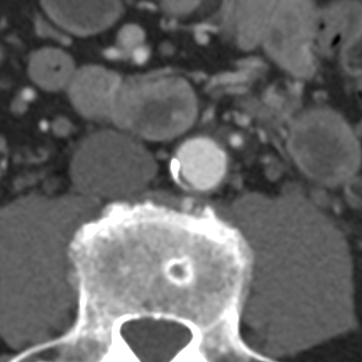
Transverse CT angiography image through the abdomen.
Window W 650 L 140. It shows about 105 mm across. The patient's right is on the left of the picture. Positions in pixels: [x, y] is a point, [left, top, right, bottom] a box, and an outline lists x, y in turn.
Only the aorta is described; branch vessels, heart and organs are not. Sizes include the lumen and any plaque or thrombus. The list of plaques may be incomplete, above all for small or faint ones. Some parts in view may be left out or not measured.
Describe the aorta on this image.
[{"segment": "abdominal aorta", "location": "[170, 137, 224, 189]", "finding": "not aneurysmal, dissected or narrowed", "size": "measuring 16 by 15 mm", "wall calcification": "[174, 165], on the right side"}]